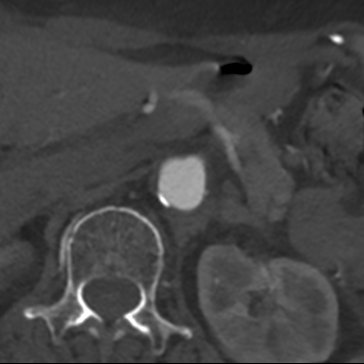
CT angiography of the abdomen, axial slice.
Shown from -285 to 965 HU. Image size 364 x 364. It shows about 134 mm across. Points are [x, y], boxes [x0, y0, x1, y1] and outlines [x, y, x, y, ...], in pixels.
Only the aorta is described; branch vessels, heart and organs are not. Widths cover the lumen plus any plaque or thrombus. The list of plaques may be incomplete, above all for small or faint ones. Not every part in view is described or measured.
Findings:
Abdominal aorta outline [173, 159, 191, 159, 204, 176, 206, 197, 191, 208, 164, 206, 151, 191, 151, 169]: no aneurysm, dissection or stenosis, measuring 22 by 18 mm. Patent lumen: [182, 183]. Non-calcified plaque or thrombus: outline [155, 165, 162, 166, 157, 193, 151, 191, 149, 184, 151, 169], along the right wall, about 40 HU. Wall calcification: [163, 200], on the right posterior side.
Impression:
No aneurysm, dissection or stenosis here. Atherosclerosis, with calcified plaque and non-calcified plaque or thrombus.